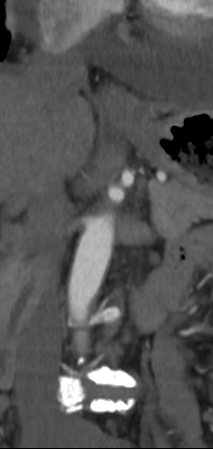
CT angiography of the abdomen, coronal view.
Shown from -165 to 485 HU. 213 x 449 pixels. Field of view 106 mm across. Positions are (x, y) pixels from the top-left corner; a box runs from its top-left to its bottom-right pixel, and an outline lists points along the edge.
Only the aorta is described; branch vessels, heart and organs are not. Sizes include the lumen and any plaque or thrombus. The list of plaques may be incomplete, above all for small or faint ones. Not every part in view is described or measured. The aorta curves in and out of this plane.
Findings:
Abdominal aorta outline (104, 217) (110, 217) (109, 223) (112, 230) (109, 255) (96, 290) (85, 305) (84, 316) (77, 316) (71, 308) (70, 287) (79, 245) (90, 220): single lumen, without aneurysm or stenosis, up to about 15 mm wide on this picture.
Conclusion:
No aneurysm, dissection or stenosis here.